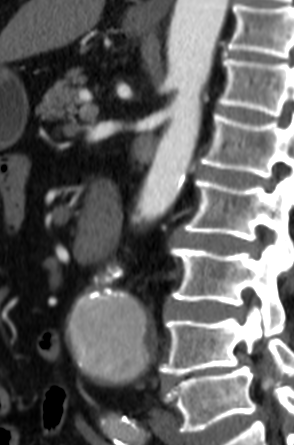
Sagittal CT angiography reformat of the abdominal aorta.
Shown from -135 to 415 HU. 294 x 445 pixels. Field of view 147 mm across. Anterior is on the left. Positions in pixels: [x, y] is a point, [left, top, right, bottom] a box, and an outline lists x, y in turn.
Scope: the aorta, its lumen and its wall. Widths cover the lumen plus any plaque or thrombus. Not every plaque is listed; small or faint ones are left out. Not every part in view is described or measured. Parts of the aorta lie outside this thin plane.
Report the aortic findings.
Aorta from the descending thoracic part to the abdominal part outline [177, 0, 227, 0, 227, 7, 220, 38, 211, 51, 204, 91, 208, 95, 200, 99, 200, 130, 184, 185, 155, 223, 134, 223, 135, 192, 149, 175, 158, 137, 170, 123, 165, 108, 170, 95, 165, 41]: no aneurysm, dissection or stenosis, greatest width here about 25 mm. Non-calcified plaque or thrombus: [137, 197]; [146, 221]; [173, 93]. Wall calcification: [182, 179].
Abdominal aorta [65, 284, 155, 385]: aneurysm, up to about 42 mm wide on this picture. Contrast-filled lumen: outline [104, 289, 112, 298, 121, 291, 125, 297, 133, 299, 145, 317, 141, 343, 148, 356, 143, 368, 132, 378, 111, 380, 93, 375, 83, 370, 76, 357, 69, 331, 76, 302, 82, 296, 99, 301, 108, 295]. Non-calcified plaque or thrombus: [95, 380]; [100, 287]; [148, 340]. Wall calcification: [94, 295].